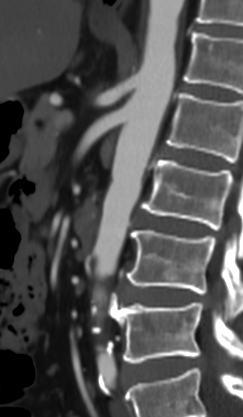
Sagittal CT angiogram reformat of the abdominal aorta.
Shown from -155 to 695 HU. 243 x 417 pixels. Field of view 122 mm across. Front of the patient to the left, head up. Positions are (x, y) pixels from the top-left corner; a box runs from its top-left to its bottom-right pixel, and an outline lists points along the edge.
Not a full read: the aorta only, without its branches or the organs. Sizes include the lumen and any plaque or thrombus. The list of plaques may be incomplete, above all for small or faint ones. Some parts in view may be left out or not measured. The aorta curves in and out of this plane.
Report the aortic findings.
Aorta from the descending thoracic part to the abdominal part outline (141, 0) (188, 1) (185, 57) (143, 171) (111, 292) (102, 294) (110, 296) (110, 325) (102, 329) (113, 331) (106, 339) (116, 344) (110, 346) (115, 362) (97, 362) (86, 309) (95, 294) (89, 264) (112, 182) (120, 111) (133, 93) (128, 78) (139, 65): no aneurysm, dissection or stenosis, greatest width here about 22 mm. Lumen: outline (149, 0) (184, 0) (174, 42) (173, 89) (143, 171) (141, 191) (130, 211) (114, 272) (100, 278) (95, 271) (94, 245) (123, 127) (120, 111) (133, 93) (127, 86) (128, 79) (139, 69) (144, 56), about 400 HU. Non-calcified wall material: outline (107, 296) (110, 299) (104, 313) (110, 325) (106, 328) (98, 324) (90, 325) (90, 318) (98, 315) (97, 303); outline (141, 0) (149, 1) (149, 9) (143, 56) (139, 62) (138, 31) (141, 27) (139, 25); outline (184, 4) (188, 6) (184, 16) (186, 25) (181, 41) (184, 48) (181, 51) (184, 56) (180, 59) (182, 62) (177, 69) (175, 42) (178, 19). Wall calcification: (109, 349).